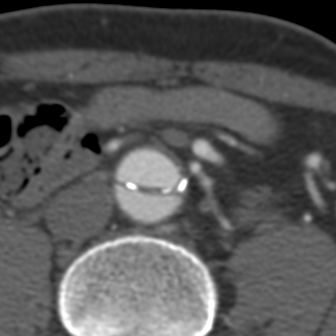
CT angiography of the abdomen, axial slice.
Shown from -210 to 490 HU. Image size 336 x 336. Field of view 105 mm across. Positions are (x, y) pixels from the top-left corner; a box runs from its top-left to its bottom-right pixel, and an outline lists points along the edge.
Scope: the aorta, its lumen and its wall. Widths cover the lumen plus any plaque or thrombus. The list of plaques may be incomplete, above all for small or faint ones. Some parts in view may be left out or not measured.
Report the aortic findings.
Abdominal aorta outline (133, 153) (157, 153) (185, 179) (185, 191) (179, 203) (155, 221) (136, 219) (116, 195) (120, 168): dissected, with a true and a false lumen, about 21 mm across. True lumen: (147, 167), along the anterior wall. False lumen: outline (121, 188) (148, 196) (174, 196) (179, 203) (155, 221) (136, 219) (116, 195), along the posterior wall, near 270 HU. Wall calcification: (130, 185), along the right wall; (182, 185), along the left wall.